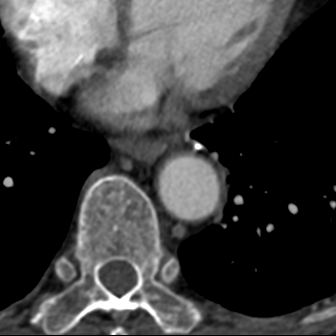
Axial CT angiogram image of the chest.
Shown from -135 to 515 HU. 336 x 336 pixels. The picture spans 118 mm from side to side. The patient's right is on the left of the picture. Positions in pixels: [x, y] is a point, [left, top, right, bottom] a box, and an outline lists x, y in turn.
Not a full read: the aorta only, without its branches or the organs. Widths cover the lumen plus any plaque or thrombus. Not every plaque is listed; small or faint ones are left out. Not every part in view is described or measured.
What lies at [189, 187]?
Lumen of the descending aorta.
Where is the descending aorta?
Outline [180, 152, 202, 152, 210, 156, 226, 176, 226, 199, 203, 222, 179, 222, 171, 218, 156, 199, 156, 176, 160, 168].
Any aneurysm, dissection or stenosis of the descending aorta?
Not aneurysmal, dissected or narrowed.
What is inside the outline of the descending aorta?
Lumen: outline [179, 156, 203, 160, 216, 175, 218, 197, 210, 213, 197, 218, 181, 218, 164, 203, 160, 175, 167, 163], near 290 HU. Non-calcified plaque or thrombus: outline [198, 152, 210, 156, 226, 176, 226, 199, 219, 209, 215, 208, 219, 197, 217, 175, 208, 163, 197, 157], along the left wall.
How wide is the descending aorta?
25 x 25 mm.